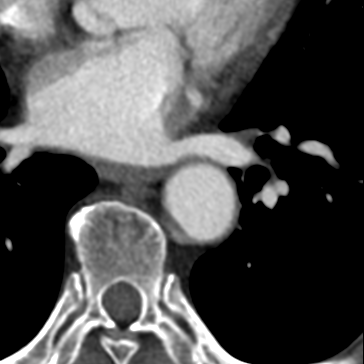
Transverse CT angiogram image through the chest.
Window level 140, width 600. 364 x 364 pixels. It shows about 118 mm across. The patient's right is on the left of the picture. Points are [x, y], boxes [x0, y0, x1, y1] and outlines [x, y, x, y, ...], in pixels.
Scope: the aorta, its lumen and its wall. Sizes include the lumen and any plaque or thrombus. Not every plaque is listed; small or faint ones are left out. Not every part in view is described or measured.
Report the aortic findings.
Descending aorta outline [190, 167, 212, 167, 231, 188, 231, 216, 212, 238, 182, 234, 174, 226, 169, 212, 167, 186, 178, 173]: not aneurysmal, dissected or narrowed, about 23 mm across.